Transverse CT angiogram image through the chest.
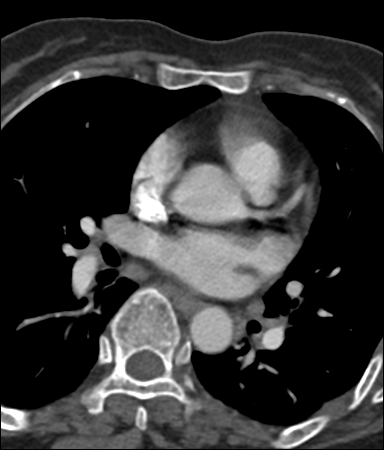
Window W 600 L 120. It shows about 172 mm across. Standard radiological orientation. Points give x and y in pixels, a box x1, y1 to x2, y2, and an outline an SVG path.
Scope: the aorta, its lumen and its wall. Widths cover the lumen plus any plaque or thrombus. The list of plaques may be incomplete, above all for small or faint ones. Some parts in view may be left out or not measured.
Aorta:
Descending aorta outline M208 308L219 309L230 320V338L228 343L218 350H203L192 336L194 318Z: single lumen, without aneurysm or stenosis, 19 x 17 mm.
Impression:
No aneurysm, dissection or stenosis here.